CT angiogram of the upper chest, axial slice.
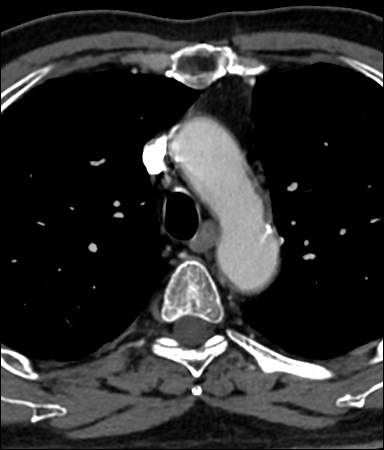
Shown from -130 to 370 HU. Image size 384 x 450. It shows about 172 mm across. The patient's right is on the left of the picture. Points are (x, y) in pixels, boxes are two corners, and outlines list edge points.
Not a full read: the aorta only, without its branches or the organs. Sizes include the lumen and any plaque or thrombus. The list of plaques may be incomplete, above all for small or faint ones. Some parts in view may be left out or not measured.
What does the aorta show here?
[{"segment": "aortic arch", "location": "outline (195, 120) (217, 125) (236, 146) (246, 151) (252, 174) (263, 186) (273, 208) (270, 225) (282, 246) (281, 270) (269, 285) (251, 294) (237, 293) (219, 275) (215, 266) (215, 256) (224, 238) (224, 227) (176, 166) (177, 152) (173, 146) (173, 139) (189, 122)", "finding": "not aneurysmal, dissected or narrowed", "size": "seen along its length, about 29 mm in width", "patent lumen": "outline (195, 120) (213, 123) (230, 138) (240, 156) (242, 176) (260, 201) (261, 228) (276, 241) (275, 264) (267, 278) (255, 287) (241, 288) (222, 269) (221, 217) (210, 197) (195, 188) (175, 148) (174, 138)", "non-calcified wall material": "(244, 155); outline (245, 171) (251, 171) (267, 193) (273, 208) (273, 217) (268, 222) (261, 218) (261, 201) (257, 199) (243, 176); outline (278, 245) (282, 246) (281, 270) (269, 285) (254, 293) (237, 293) (216, 269) (215, 260) (218, 260) (221, 269) (242, 290) (258, 287) (275, 267)", "wall calcification": "(269, 230)"}]